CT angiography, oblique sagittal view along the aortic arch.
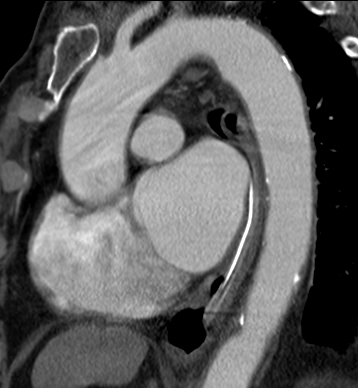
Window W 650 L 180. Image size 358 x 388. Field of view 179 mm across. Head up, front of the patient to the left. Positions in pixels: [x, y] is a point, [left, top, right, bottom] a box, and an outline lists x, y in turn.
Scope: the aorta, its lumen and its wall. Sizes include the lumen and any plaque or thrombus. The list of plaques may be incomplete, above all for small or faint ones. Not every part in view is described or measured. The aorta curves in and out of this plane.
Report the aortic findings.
Aorta from the ascending part to the descending thoracic part outline [175, 4, 261, 26, 298, 70, 314, 135, 315, 235, 304, 279, 249, 387, 198, 387, 254, 278, 262, 174, 244, 98, 215, 73, 211, 61, 181, 63, 137, 109, 124, 143, 123, 179, 65, 179, 59, 157, 70, 102, 85, 71, 116, 38, 140, 44, 179, 9]: mild dilatation in the descending part, greatest width here about 32 mm. Non-calcified plaque or thrombus: [185, 13]; [265, 202]; [314, 176]. Calcified plaque: [241, 321]; [285, 60]; [296, 278].